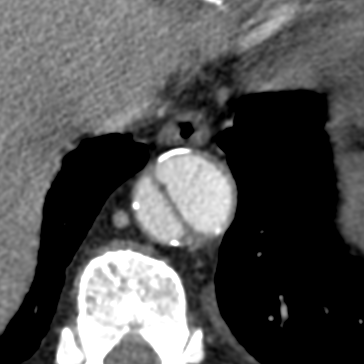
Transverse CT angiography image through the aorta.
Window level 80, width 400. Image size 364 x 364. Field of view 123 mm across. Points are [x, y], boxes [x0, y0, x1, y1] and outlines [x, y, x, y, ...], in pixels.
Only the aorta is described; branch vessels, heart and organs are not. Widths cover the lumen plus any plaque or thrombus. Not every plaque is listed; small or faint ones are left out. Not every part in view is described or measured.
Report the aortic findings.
Aorta [130, 147, 232, 245]: dissection, diameter about 33 mm. True lumen: [159, 218], along the right posterior wall, near 190 HU. False lumen: [200, 191], along the left anterior wall, near 210 HU. Non-calcified plaque or thrombus: outline [185, 224, 202, 232, 206, 239, 181, 245], on the posterior side, about 70 HU. Calcified plaque: [136, 205], along the right wall; [174, 242], on the posterior side; [179, 151], on the anterior side.